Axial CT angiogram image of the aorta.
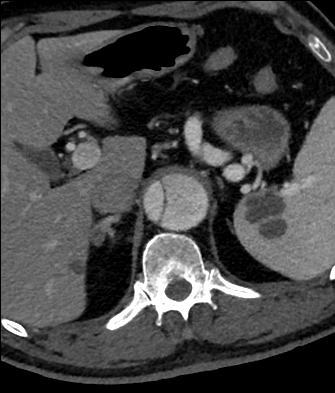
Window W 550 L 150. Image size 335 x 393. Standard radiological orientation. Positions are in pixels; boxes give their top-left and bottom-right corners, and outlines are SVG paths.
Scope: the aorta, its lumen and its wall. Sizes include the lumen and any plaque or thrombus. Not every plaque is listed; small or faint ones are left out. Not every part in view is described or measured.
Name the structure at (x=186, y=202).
False lumen of the aorta.
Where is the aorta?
x1=143 y1=173 x2=209 y2=230.
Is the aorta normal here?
Dissected, with a true and a false lumen.
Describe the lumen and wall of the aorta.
True lumen: outline M151 182H155L163 189L165 195L163 202L167 203L164 214L158 221H154L148 216L143 203L145 189L151 185Z, on the right side, near 210 HU. False lumen: (x=186, y=202), along the left wall, about 190 HU.